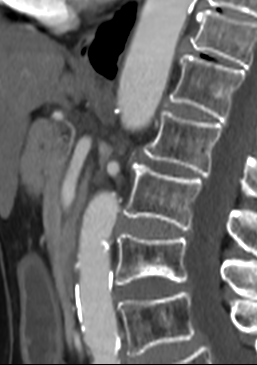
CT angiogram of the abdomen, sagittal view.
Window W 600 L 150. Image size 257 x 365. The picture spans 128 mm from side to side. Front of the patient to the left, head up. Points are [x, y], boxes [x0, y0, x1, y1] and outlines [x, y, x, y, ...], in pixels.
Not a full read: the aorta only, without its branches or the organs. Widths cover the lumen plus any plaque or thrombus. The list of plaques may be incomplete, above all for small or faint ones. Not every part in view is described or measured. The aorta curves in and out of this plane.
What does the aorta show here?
Aorta from the descending thoracic part to the diaphragm outline [148, 0, 196, 0, 175, 48, 168, 84, 161, 90, 152, 114, 143, 125, 128, 125, 124, 113, 115, 108, 119, 106, 117, 98, 121, 89, 117, 77, 135, 35, 137, 12]: not aneurysmal, dissected or narrowed, greatest width here about 24 mm. Non-calcified wall material: [121, 68]; [139, 16]. Wall calcification: [191, 7].
Abdominal aorta outline [103, 194, 116, 194, 118, 203, 106, 239, 110, 248, 107, 252, 108, 269, 112, 273, 110, 306, 120, 340, 120, 351, 115, 359, 119, 363, 94, 363, 95, 357, 84, 338, 75, 299, 75, 285, 82, 274, 75, 263, 79, 261, 81, 251, 83, 218, 90, 202]: no aneurysm, dissection or stenosis, up to about 18 mm wide on this picture. Wall calcification: [78, 303]; [106, 245]; [110, 276]; [118, 344].